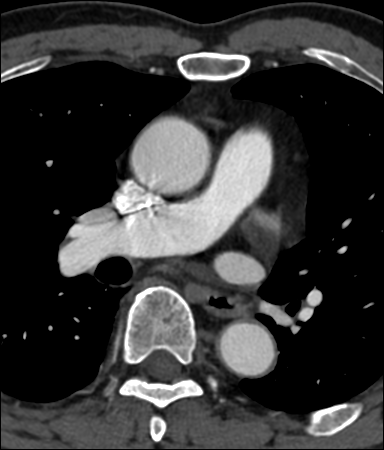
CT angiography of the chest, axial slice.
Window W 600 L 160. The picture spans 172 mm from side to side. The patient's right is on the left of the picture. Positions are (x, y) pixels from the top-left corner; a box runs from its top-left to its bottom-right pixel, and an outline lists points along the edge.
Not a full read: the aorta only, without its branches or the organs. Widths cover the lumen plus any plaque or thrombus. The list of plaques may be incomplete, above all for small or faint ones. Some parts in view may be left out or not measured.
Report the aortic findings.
Ascending aorta outline (165, 117) (177, 117) (191, 123) (204, 135) (209, 146) (209, 164) (203, 176) (191, 188) (181, 192) (153, 191) (135, 177) (131, 164) (132, 152) (138, 138) (154, 122): not aneurysmal, dissected or narrowed, about 34 mm across.
Descending thoracic aorta outline (243, 321) (258, 321) (272, 335) (273, 359) (260, 374) (246, 375) (234, 371) (226, 366) (219, 356) (218, 343) (222, 332) (231, 324): single lumen, without aneurysm or stenosis, about 25 mm across.